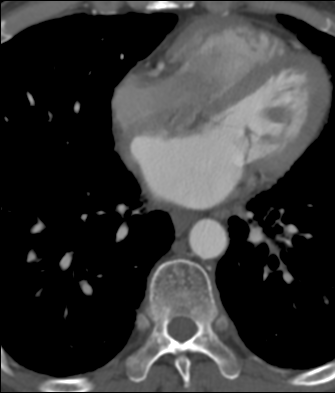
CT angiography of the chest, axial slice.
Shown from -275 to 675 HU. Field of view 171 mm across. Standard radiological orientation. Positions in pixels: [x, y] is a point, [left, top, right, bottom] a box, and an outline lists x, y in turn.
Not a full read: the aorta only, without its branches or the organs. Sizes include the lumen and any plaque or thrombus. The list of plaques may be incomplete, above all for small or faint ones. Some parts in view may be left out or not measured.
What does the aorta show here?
Descending aorta [190, 219, 226, 257]: normal, 20 x 19 mm. Patent lumen: near 360 HU.